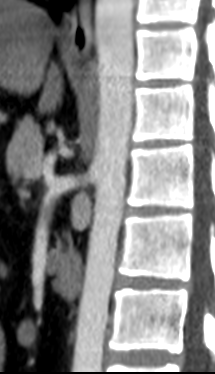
Sagittal CT angiography reformat of the abdominal aorta.
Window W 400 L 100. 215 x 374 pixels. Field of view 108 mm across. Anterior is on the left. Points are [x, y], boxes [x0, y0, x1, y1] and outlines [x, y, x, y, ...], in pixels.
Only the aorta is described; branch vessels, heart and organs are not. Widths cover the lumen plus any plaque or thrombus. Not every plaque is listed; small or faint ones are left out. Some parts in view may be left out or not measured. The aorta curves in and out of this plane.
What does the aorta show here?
[{"segment": "aorta from the descending thoracic part to the abdominal part", "location": "outline [98, 0, 134, 1, 132, 136, 125, 161, 125, 205, 115, 240, 101, 367, 99, 371, 73, 371, 96, 203, 96, 186, 90, 180, 90, 168, 95, 155, 100, 110, 95, 35]", "finding": "normal", "size": "up to about 18 mm wide on this picture"}]